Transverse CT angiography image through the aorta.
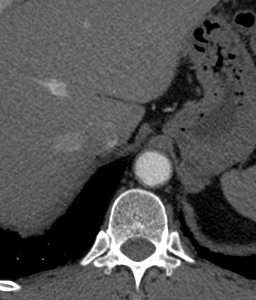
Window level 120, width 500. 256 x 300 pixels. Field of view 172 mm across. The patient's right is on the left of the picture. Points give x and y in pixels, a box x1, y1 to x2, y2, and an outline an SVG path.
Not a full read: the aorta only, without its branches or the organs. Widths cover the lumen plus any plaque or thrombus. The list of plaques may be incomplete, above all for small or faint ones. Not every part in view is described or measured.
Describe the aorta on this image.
Aorta: outline M146 151H155L163 155L170 164L169 176L161 183L154 185L145 184L136 174V162Z
- finding: no aneurysm, dissection or stenosis
- size: 24 x 23 mm